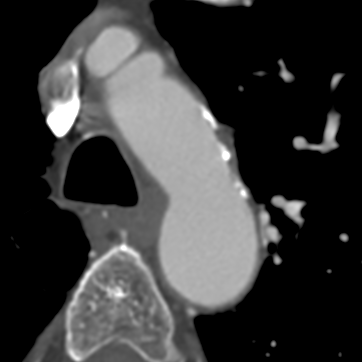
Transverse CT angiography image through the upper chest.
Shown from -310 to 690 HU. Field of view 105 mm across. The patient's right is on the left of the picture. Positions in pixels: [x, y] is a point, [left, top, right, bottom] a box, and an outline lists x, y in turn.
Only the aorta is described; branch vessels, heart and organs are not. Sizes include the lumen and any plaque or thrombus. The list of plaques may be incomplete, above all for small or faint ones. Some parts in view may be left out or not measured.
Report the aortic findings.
[{"segment": "aortic arch", "location": "outline [145, 54, 159, 59, 163, 80, 207, 105, 214, 135, 228, 147, 228, 168, 244, 181, 244, 211, 256, 239, 253, 265, 244, 285, 218, 302, 190, 299, 167, 278, 162, 228, 172, 193, 112, 113, 114, 78]", "finding": "not aneurysmal, dissected or narrowed", "size": "cut lengthwise, about 27 mm wide", "lumen": "near 380 HU", "wall calcification": "[207, 115]; [226, 155]"}]